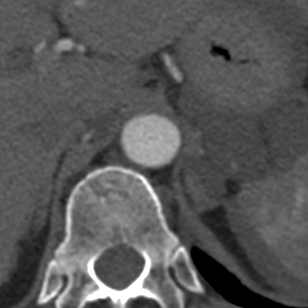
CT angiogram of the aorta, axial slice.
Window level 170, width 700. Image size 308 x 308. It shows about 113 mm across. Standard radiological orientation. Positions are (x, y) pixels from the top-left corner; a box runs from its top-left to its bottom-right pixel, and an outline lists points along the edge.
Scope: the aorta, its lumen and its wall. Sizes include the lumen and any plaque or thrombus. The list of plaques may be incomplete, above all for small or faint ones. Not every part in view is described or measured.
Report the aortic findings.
[{"segment": "aorta", "location": "outline (139, 116) (165, 118) (176, 127) (178, 146) (165, 163) (138, 163) (126, 153) (124, 128)", "finding": "normal", "size": "measuring 21 by 18 mm", "contrast-filled lumen": "near 280 HU"}]